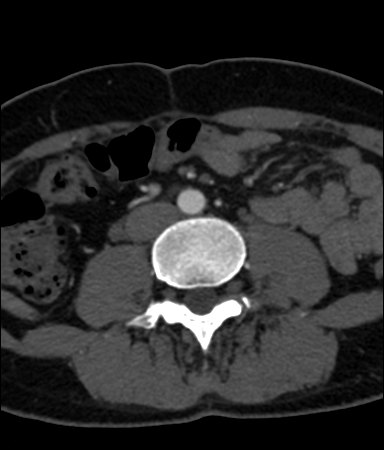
Transverse CT angiography image through the abdomen.
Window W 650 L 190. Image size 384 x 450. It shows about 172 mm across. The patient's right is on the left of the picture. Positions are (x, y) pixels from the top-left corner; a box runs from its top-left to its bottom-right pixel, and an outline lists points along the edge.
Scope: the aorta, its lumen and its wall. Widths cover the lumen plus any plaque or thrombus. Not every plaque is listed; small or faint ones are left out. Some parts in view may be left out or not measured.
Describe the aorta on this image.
Abdominal aorta outline (184, 191) (197, 191) (203, 197) (203, 206) (197, 212) (185, 212) (179, 206) (179, 196): unremarkable, 12 x 10 mm.